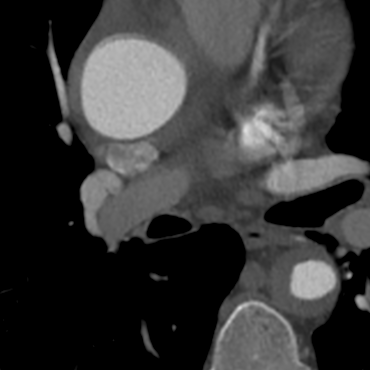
CT angiography of the chest, axial slice.
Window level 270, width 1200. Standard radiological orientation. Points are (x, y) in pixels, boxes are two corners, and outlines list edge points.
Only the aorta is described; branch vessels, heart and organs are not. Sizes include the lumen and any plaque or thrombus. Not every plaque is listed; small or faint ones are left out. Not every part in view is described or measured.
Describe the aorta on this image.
Descending aorta (272, 249)-(335, 315): dissected, with a true and a false lumen. True lumen: outline (307, 261) (323, 261) (335, 273) (335, 284) (328, 292) (313, 299) (302, 299) (290, 289) (295, 266), on the left side, near 510 HU. False lumen: (282, 284), near 60 HU.